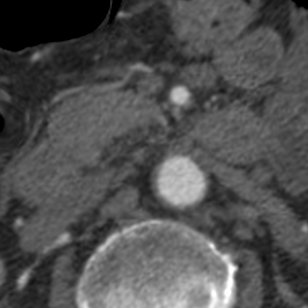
Axial CT angiography image of the abdomen.
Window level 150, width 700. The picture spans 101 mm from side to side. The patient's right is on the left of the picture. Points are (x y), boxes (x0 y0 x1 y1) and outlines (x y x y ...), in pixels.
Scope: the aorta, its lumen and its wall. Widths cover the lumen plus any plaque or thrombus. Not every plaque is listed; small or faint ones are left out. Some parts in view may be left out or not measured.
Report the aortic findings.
Abdominal aorta (152 152 208 214): not aneurysmal, dissected or narrowed, measuring 22 by 18 mm. Contrast-filled lumen: outline (175 156 188 158 202 173 204 188 194 202 173 204 158 189 162 165), about 300 HU. Non-calcified wall material: outline (159 196 173 205 185 205 186 213 177 214 165 208 158 201), along the posterior wall; (201 202), on the left posterior side.